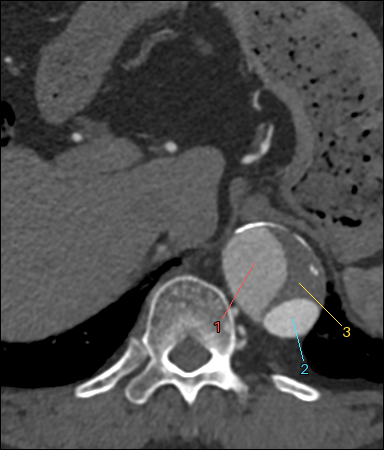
Transverse CT angiography image through the aorta.
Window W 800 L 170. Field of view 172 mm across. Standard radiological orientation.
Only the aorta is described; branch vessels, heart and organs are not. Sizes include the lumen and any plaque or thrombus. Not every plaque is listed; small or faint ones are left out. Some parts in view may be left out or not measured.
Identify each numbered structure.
1. False lumen of the aorta.
2. True lumen of the aorta.
3. Non-calcified plaque or thrombus in the aorta.
Dissection of the aorta.